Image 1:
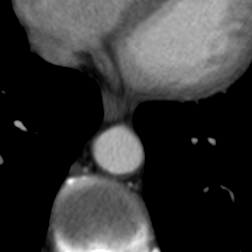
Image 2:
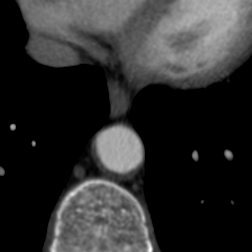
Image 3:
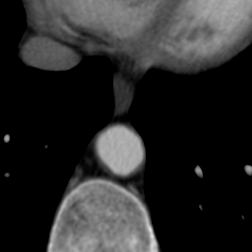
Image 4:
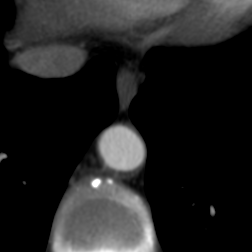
Axial CT angiogram series of the aorta from top to bottom.
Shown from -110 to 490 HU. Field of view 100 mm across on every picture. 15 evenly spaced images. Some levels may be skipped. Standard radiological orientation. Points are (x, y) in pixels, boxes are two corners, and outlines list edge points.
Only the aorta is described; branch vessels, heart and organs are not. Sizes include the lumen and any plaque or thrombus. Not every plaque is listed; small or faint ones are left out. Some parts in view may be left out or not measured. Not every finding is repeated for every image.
Image 2. Aorta (94, 128)-(140, 179): no aneurysm, dissection or stenosis, diameter about 20 mm. Lumen: (120, 149). Non-calcified plaque or thrombus: (127, 175), along the posterior wall.
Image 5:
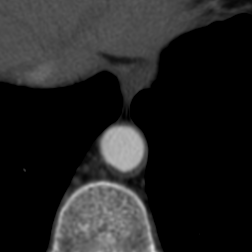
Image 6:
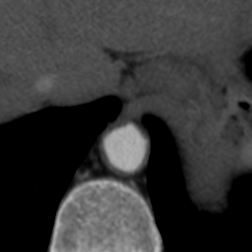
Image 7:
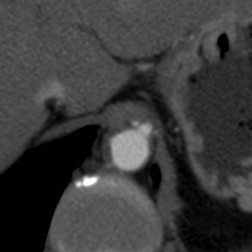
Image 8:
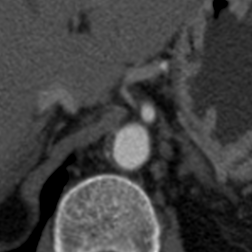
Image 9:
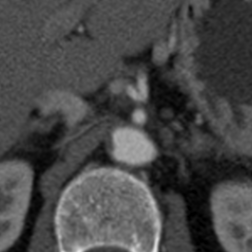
Image 7. Aorta (99, 129)-(147, 169): not aneurysmal, dissected or narrowed, short axis about 16 mm (oblique cut). Lumen: (129, 150). Non-calcified plaque or thrombus: (105, 150), on the right side.
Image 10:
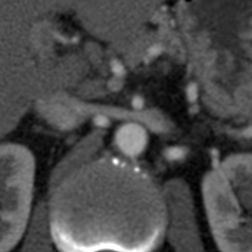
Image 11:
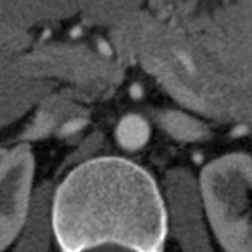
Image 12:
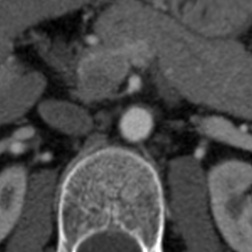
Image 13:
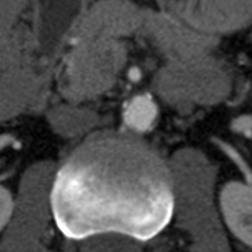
Image 11. Abdominal aorta (118, 116)-(147, 147): not aneurysmal, dissected or narrowed, about 12 mm across.
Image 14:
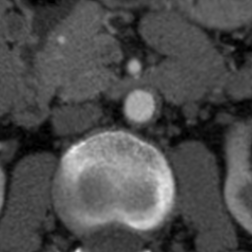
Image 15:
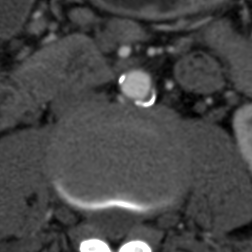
Image 14. Abdominal aorta (126, 89)-(160, 127): single lumen, without aneurysm or stenosis, measuring 16 by 14 mm. Lumen: (139, 106). Non-calcified plaque or thrombus: (152, 120), on the left posterior side.
IMPRESSION
No aneurysm, dissection or stenosis on these images. Atherosclerosis, with calcified and non-calcified wall material.